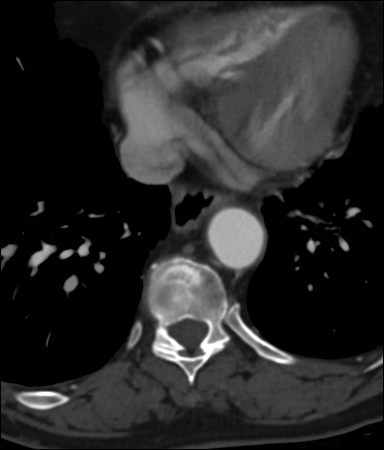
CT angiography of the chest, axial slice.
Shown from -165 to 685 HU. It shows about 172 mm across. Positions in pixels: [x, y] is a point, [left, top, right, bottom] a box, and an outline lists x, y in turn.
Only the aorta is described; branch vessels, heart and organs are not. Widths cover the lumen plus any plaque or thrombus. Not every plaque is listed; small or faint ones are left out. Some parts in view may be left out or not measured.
Aorta:
Descending aorta outline [224, 207, 246, 210, 263, 228, 263, 246, 260, 254, 242, 269, 234, 269, 223, 264, 216, 257, 207, 237, 212, 217]: no aneurysm, dissection or stenosis, diameter about 26 mm.
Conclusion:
No aneurysm, dissection or stenosis here.